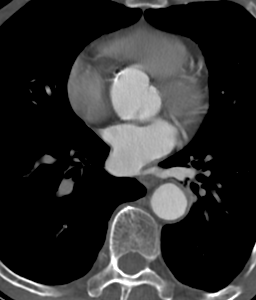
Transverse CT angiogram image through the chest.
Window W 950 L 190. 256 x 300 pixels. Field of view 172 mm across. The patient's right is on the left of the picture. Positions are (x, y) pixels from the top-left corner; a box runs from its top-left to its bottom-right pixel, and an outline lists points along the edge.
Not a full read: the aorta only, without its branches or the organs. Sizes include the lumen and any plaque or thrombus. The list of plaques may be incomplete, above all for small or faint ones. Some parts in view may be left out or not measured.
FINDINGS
Descending thoracic aorta (152, 184)-(186, 219): not aneurysmal, dissected or narrowed, diameter about 24 mm.
Impression:
No aneurysm, dissection or stenosis here.